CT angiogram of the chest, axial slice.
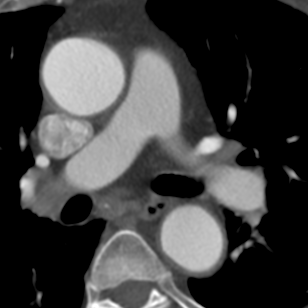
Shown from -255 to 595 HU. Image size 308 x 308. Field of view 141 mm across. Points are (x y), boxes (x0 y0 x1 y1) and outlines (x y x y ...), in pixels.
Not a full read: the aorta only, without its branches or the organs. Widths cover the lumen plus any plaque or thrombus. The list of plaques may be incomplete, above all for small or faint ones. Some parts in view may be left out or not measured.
FINDINGS
Ascending aorta outline (66 38 95 39 118 54 125 78 118 98 107 109 90 116 73 116 61 110 48 95 42 82 42 64 50 49): borderline in width, below aneurysm size; no dissection or stenosis, about 37 mm across. Lumen: near 410 HU.
Descending thoracic aorta outline (185 205 198 205 205 209 219 221 225 233 225 260 209 275 188 275 175 269 157 247 157 229 161 221 174 209): wider than usual, about 32 mm across.
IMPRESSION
Borderline calibre of the ascending aorta. Mild dilatation of the descending thoracic aorta.